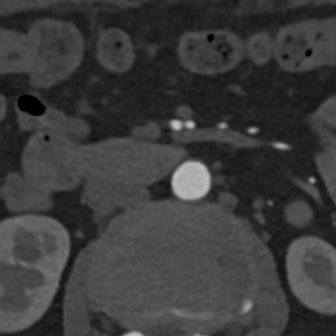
Axial CT angiography image of the abdomen.
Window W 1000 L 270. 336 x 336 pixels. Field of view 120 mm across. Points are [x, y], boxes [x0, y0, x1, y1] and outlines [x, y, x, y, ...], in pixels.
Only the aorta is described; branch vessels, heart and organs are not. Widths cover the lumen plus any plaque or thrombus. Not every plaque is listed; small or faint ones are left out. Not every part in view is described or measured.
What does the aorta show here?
Abdominal aorta: [171, 161, 209, 201]
- finding: normal
- size: measuring 15 by 14 mm